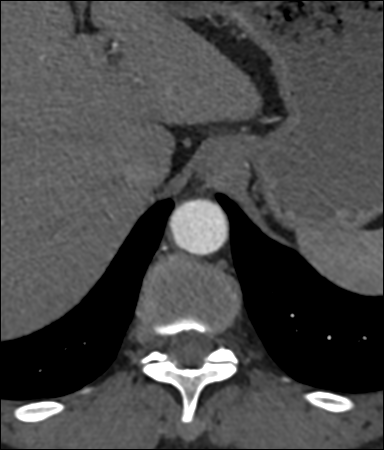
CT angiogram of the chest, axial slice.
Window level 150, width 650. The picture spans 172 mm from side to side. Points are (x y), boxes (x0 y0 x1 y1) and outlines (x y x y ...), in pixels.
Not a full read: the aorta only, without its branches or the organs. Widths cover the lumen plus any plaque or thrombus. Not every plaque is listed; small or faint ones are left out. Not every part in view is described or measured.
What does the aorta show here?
[{"segment": "descending thoracic aorta", "location": "(173 201 224 252)", "finding": "unremarkable", "size": "measuring 24 by 23 mm", "contrast-filled lumen": "about 310 HU"}]